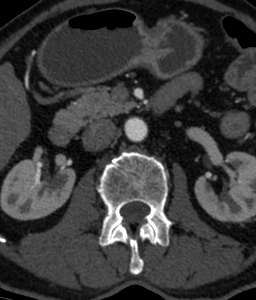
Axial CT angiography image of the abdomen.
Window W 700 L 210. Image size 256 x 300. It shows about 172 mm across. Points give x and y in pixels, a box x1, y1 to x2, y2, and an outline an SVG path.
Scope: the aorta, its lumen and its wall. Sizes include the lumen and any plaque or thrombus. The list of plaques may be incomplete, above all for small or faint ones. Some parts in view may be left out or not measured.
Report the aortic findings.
[{"segment": "abdominal aorta", "location": "x1=126 y1=119 x2=145 y2=139", "finding": "no aneurysm, dissection or stenosis", "size": "measuring 15 by 13 mm"}]